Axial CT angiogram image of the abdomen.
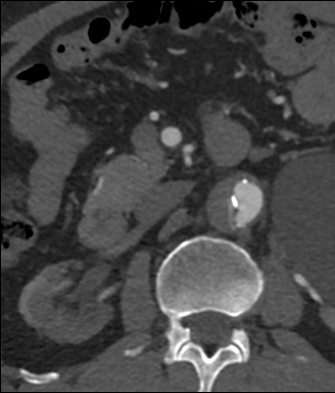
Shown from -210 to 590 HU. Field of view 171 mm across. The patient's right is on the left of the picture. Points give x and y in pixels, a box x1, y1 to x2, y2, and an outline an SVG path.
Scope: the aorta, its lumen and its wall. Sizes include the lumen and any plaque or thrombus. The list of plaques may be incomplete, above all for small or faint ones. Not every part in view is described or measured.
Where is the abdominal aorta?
Outline M236 170L250 174L257 181L261 190V206L244 231L227 230L218 226L211 219L207 210V199L212 186Z.
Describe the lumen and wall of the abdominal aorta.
True lumen: outline M240 182H248L261 191L260 208L248 222L243 224L237 222L236 219L240 208L234 194V188Z, along the left wall. Non-calcified wall material: (x=219, y=207), along the right wall, about 60 HU. Wall calcification: (x=234, y=201); (x=244, y=181), on the left anterior side.
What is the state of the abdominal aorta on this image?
Dissection.
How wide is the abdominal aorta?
32 x 27 mm.